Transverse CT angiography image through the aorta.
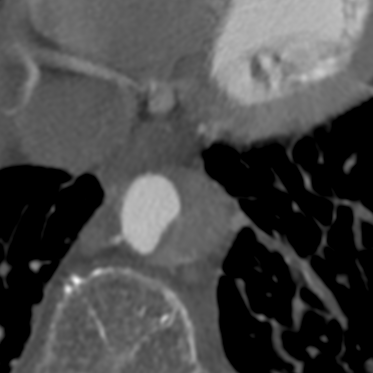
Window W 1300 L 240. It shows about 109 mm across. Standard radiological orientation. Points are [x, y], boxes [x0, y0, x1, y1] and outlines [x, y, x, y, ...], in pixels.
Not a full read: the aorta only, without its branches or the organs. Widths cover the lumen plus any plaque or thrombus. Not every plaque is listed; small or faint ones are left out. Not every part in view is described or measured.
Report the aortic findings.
Aorta [120, 175, 223, 262]: dissected segment, 32 x 26 mm. True lumen: outline [142, 175, 162, 175, 179, 194, 179, 211, 172, 213, 174, 217, 150, 253, 140, 253, 122, 238, 120, 222, 122, 197], along the right wall. Non-calcified wall material: outline [173, 178, 203, 182, 223, 206, 223, 233, 218, 243, 194, 262, 167, 262, 154, 253, 162, 233, 180, 211, 180, 194], along the left wall, near 100 HU.